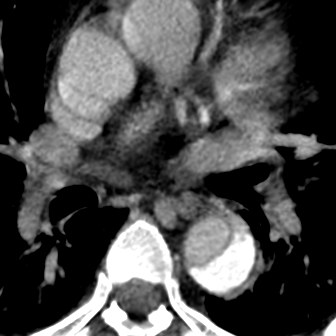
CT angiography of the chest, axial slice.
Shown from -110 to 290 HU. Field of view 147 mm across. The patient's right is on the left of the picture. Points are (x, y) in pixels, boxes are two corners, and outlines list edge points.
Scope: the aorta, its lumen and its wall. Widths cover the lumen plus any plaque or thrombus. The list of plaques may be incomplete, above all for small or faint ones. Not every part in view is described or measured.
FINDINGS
Descending thoracic aorta (185, 214)-(262, 292): dissection, with two lumens, measuring 36 by 33 mm. True lumen: (208, 244), on the right anterior side. False lumen: outline (234, 217) (246, 226) (246, 231) (252, 237) (255, 248) (253, 265) (247, 277) (238, 286) (227, 292) (209, 291) (188, 272) (188, 269) (197, 264) (201, 266) (207, 263) (228, 246) (234, 231) (231, 221), along the left posterior wall, about 300 HU. Non-calcified wall material: (256, 269), along the left posterior wall.
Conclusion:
Dissection of the descending thoracic aorta.